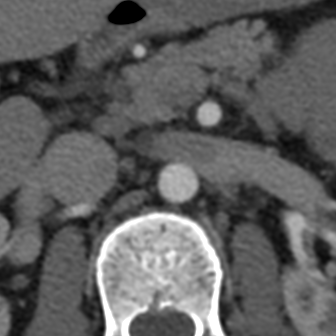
CT angiography of the abdomen, axial slice.
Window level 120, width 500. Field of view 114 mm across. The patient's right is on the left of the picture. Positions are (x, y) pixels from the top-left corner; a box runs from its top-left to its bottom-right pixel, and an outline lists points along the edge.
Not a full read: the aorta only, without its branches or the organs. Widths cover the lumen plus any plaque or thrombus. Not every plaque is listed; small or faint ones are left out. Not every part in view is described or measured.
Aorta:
Abdominal aorta outline (172, 164) (184, 164) (194, 172) (196, 188) (184, 200) (172, 200) (160, 189) (162, 172): unremarkable, about 13 mm across. Contrast-filled lumen: about 210 HU.
Impression:
Normal aorta here.